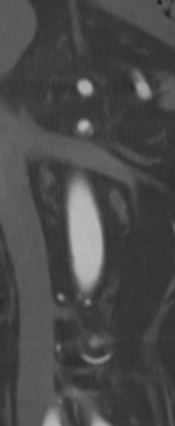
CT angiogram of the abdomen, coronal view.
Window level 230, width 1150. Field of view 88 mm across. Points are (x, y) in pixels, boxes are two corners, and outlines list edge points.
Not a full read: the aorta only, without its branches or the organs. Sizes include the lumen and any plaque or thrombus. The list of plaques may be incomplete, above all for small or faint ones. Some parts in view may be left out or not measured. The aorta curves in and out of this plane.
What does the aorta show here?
Abdominal aorta: outline (74, 180) (83, 180) (93, 197) (103, 244) (100, 271) (93, 287) (87, 292) (82, 292) (80, 289) (69, 255) (67, 203)
- finding: not aneurysmal, dissected or narrowed
- size: greatest width here about 16 mm